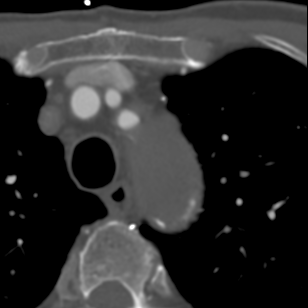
CT angiography of the upper chest, axial slice.
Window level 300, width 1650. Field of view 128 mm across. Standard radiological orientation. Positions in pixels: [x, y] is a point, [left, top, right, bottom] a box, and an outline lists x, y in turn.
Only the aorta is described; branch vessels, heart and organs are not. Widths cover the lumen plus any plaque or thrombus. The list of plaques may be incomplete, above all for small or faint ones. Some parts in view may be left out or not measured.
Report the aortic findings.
[{"segment": "aortic arch", "location": "outline [123, 115, 135, 115, 144, 122, 163, 120, 169, 123, 191, 153, 196, 164, 197, 190, 192, 196, 192, 218, 186, 224, 173, 226, 166, 221, 157, 221, 146, 210, 130, 170, 132, 136, 119, 125, 119, 119]", "finding": "non-enhancing thickening of the wall that narrows the lumen", "size": "cut lengthwise, about 26 mm wide", "contrast-filled lumen": "[127, 122], 5% of the cross-section", "wall thickening": "[163, 171], about 50 HU"}]